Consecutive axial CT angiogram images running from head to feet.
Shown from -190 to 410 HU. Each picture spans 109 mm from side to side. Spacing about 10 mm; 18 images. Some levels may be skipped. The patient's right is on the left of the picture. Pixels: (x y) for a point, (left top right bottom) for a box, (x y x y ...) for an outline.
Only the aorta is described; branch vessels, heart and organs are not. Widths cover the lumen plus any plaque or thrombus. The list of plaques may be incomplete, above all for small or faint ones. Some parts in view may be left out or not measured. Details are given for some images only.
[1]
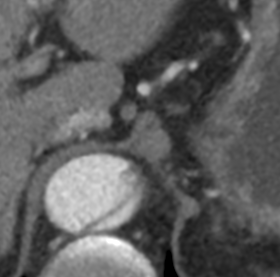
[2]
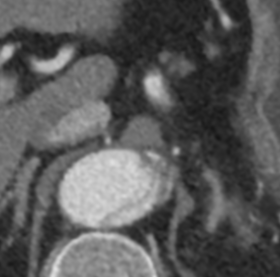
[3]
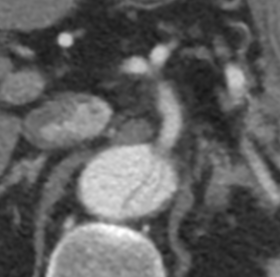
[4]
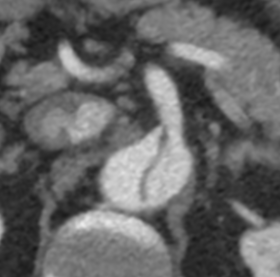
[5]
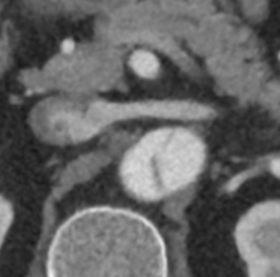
Image 1. Aorta outline (93 151 110 151 122 156 138 175 140 198 135 210 115 226 69 229 51 217 46 201 48 186 67 163): dissection, about 30 mm wide, cut at a slant. True lumen: (119 217), on the left posterior side. False lumen: (88 188), near 280 HU.
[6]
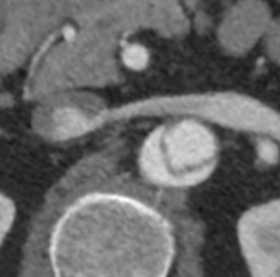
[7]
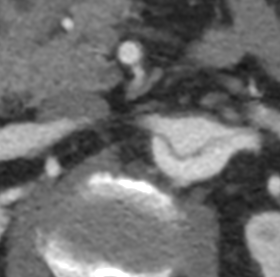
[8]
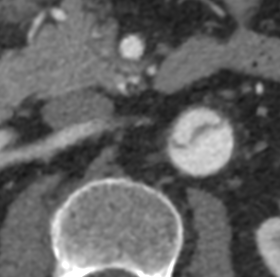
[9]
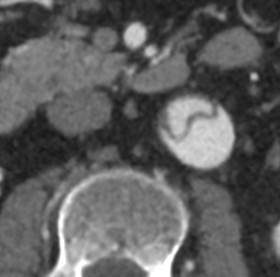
Image 6. Abdominal aorta outline (182 122 193 122 212 136 209 170 203 178 189 185 158 183 141 166 144 143 156 129 170 131): dissected, with a true and a false lumen, about 24 mm wide, cut at a slant. True lumen: (189 144), on the left anterior side. False lumen: (153 164), along the right posterior wall, about 280 HU.
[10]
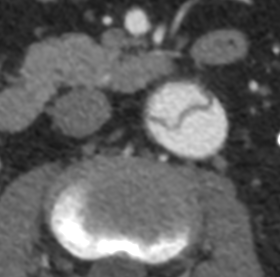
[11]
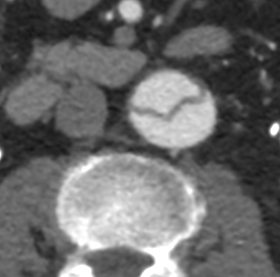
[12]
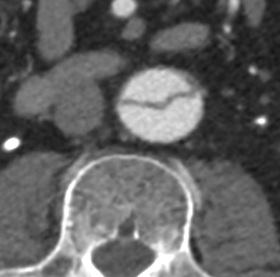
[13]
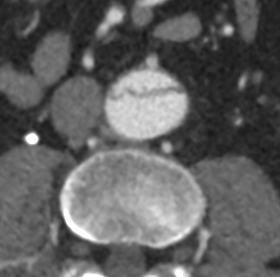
Image 12. Abdominal aorta outline (147 70 169 70 178 74 198 94 200 110 197 120 184 135 170 140 150 140 134 133 122 119 120 103 124 91 134 77): dissection, 31 x 28 mm. True lumen: (153 85), along the anterior wall. False lumen: (167 123), along the posterior wall, about 290 HU.
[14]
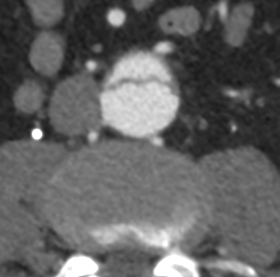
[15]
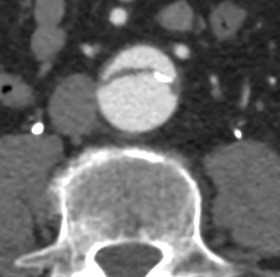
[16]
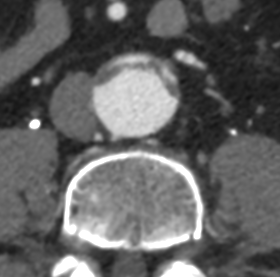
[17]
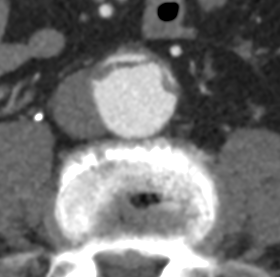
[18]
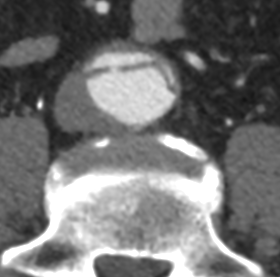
Image 14. Abdominal aorta outline (134 55 154 57 166 69 167 86 176 96 176 109 169 121 162 128 144 135 126 133 107 123 103 119 101 107 101 90 108 83 115 67 124 58): dissection, measuring 32 by 29 mm. True lumen: (138 66), on the anterior side. False lumen: (137 112), on the posterior side, near 300 HU.
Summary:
Dissection of the aorta, seen from images 1 to 18, widest on image 17 (short axis about 30 mm). Calcified plaque.